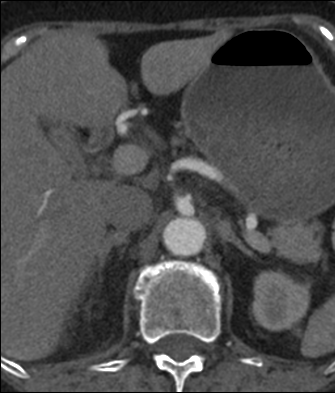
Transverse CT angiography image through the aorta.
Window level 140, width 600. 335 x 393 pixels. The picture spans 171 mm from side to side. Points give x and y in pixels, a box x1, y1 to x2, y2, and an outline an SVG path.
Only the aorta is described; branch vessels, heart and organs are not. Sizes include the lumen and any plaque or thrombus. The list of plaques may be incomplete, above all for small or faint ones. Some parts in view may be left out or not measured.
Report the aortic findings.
Aorta: outline M183 214L192 215L205 230L202 247L195 253L181 254L169 248L164 241L166 226Z
- finding: no aneurysm, dissection or stenosis
- size: about 21 mm across